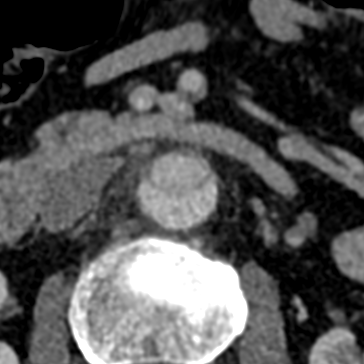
Transverse CT angiography image through the abdomen.
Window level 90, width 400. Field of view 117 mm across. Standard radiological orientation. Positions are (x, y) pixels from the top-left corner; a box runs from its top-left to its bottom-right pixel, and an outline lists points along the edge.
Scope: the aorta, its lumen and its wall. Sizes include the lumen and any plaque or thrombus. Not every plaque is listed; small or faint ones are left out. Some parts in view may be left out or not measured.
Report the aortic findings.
[{"segment": "abdominal aorta", "location": "(139, 154)-(216, 229)", "finding": "dissection", "size": "about 24 mm across", "true lumen": "(178, 172), along the anterior wall", "false lumen": "outline (210, 179) (216, 186) (214, 207) (186, 229) (161, 225) (141, 203) (139, 187) (145, 181) (167, 196) (184, 196), on the posterior side, near 160 HU"}]